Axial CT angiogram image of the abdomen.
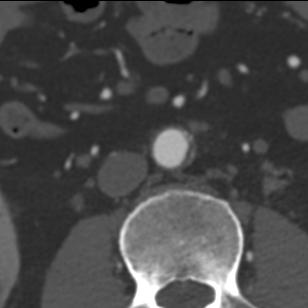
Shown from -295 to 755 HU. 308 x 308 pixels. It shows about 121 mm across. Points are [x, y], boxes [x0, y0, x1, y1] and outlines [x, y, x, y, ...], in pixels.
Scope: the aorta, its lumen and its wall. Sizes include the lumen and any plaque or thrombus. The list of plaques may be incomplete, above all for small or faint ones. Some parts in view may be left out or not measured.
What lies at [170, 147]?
Lumen of the abdominal aorta.
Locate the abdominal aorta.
Outline [176, 127, 190, 128, 197, 137, 194, 161, 185, 168, 166, 167, 154, 157, 155, 139, 164, 130].
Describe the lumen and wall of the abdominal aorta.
Lumen: [170, 147], about 430 HU. Non-calcified plaque or thrombus: outline [194, 135, 197, 137, 197, 148, 190, 151, 195, 154, 194, 161, 188, 167, 179, 168, 186, 155, 188, 142, 193, 141], on the left posterior side, near 30 HU.
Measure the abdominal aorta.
Measuring 18 by 16 mm.
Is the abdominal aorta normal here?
Not aneurysmal, dissected or narrowed.